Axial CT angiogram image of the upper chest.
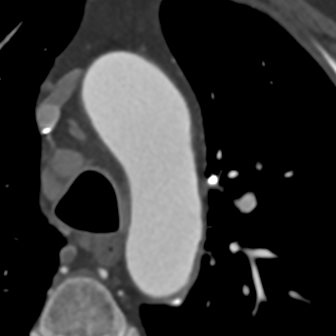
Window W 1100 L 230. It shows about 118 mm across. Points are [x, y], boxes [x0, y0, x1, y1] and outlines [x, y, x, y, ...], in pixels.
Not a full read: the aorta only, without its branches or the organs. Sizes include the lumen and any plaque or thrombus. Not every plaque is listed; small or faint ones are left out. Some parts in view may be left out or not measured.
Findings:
Aortic arch [82, 52, 200, 295]: single lumen, without aneurysm or stenosis, cut lengthwise, about 30 mm wide. Contrast-filled lumen: near 460 HU.
Impression:
No aneurysm, dissection or stenosis here.